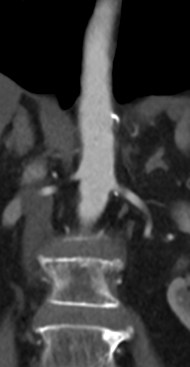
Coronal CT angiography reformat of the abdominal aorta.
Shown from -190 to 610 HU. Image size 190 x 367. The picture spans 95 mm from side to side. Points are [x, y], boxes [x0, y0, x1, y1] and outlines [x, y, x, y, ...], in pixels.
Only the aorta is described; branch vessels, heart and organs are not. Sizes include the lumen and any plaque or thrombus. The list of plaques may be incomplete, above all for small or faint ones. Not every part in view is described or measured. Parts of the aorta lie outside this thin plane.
FINDINGS
Aorta from the descending thoracic part to the abdominal part outline [102, 4, 110, 10, 108, 99, 119, 118, 112, 164, 116, 187, 108, 190, 96, 217, 85, 220, 80, 215, 81, 179, 75, 178, 83, 160, 79, 157, 82, 80, 89, 32]: no aneurysm, dissection or stenosis, only partly in this plane. Non-calcified wall material: [115, 142]. Calcified plaque: [114, 116].
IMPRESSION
No aneurysm, dissection or stenosis here. Atherosclerosis, with calcified plaque and non-calcified plaque or thrombus.